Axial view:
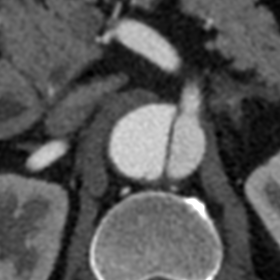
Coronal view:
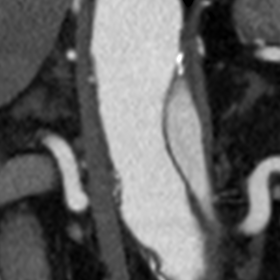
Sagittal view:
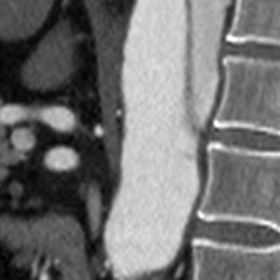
Enlarged CT angiogram views of one spot on the aorta in three planes.
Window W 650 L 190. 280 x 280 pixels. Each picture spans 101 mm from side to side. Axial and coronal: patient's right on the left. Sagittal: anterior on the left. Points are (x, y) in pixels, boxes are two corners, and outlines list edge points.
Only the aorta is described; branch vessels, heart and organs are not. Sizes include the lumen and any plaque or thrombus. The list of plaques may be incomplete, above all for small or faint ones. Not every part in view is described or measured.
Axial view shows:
Aorta outline (187, 89) (199, 92) (198, 117) (205, 135) (203, 160) (180, 179) (168, 175) (155, 180) (134, 179) (121, 173) (107, 152) (115, 122) (136, 105) (176, 102): dissected, with a true and a false lumen, measuring 38 by 30 mm. True lumen: outline (187, 89) (199, 92) (198, 117) (205, 136) (205, 152) (203, 159) (188, 175) (173, 179) (167, 174) (165, 159) (169, 154) (165, 149) (171, 141) (182, 95), along the left wall. False lumen: outline (146, 103) (169, 103) (175, 111) (175, 123) (164, 148) (166, 167) (155, 180) (134, 179) (121, 173) (107, 152) (115, 122) (135, 106), on the right side, about 380 HU.
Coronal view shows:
Aorta from the descending thoracic part to the abdominal part outline (94, 0) (181, 2) (183, 78) (201, 123) (212, 197) (212, 217) (197, 212) (206, 262) (201, 279) (162, 278) (155, 252) (132, 235) (121, 218) (119, 197) (111, 194) (118, 183) (111, 176) (96, 85) (91, 80): dissection, with two lumens, greatest width here about 35 mm. True lumen: (182, 124). False lumen: (134, 52), near 380 HU.
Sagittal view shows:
Aorta from the descending thoracic part to the abdominal part outline (135, 0) (229, 0) (229, 5) (220, 38) (220, 54) (225, 55) (223, 85) (216, 90) (212, 120) (199, 132) (199, 192) (183, 243) (173, 262) (163, 269) (136, 279) (117, 279) (106, 262) (104, 225) (120, 182) (124, 137) (124, 121) (117, 116) (124, 105) (120, 66): dissection, with two lumens, up to about 36 mm wide on this picture. True lumen: (208, 30). False lumen: (155, 172), about 380 HU.
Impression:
Dissection of the descending thoracic aorta and abdominal aorta.